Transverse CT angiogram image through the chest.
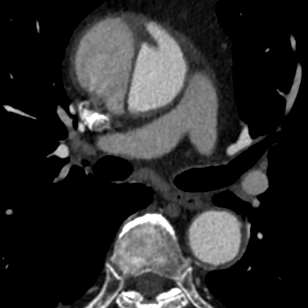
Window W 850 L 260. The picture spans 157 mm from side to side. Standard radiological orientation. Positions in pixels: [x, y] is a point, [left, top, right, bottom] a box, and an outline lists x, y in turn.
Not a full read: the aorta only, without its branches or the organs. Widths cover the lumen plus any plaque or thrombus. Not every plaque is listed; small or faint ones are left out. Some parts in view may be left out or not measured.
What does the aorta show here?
Ascending aorta: [75, 19, 185, 113]
- finding: dissection
- size: short axis about 46 mm (oblique cut)
- true lumen: [158, 76], along the left wall
- false lumen: outline [106, 19, 111, 21, 119, 19, 132, 34, 131, 68, 127, 73, 126, 92, 122, 97, 120, 113, 113, 113, 107, 107, 102, 96, 83, 87, 78, 80, 75, 68, 75, 56, 80, 41, 95, 25], on the right side, near 280 HU
Descending thoracic aorta: [190, 210, 240, 263]
- finding: not aneurysmal, dissected or narrowed
- size: diameter about 27 mm
The ascending aorta is involved: Stanford type A.